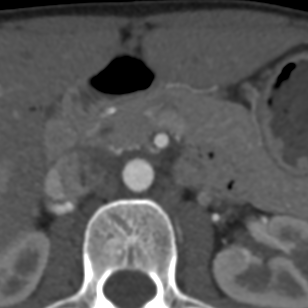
Transverse CT angiogram image through the abdomen.
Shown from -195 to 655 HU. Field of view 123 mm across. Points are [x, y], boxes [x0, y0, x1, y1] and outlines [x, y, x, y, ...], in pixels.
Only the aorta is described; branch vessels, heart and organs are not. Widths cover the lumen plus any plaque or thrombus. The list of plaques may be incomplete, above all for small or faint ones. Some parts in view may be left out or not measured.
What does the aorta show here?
Abdominal aorta [124, 160, 152, 189]: unremarkable, about 12 mm across.